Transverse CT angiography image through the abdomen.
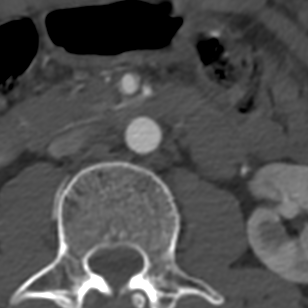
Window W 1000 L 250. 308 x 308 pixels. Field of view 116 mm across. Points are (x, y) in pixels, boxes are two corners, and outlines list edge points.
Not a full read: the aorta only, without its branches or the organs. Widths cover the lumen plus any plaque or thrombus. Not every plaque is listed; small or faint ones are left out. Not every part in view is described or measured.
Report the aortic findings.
Abdominal aorta: (126, 117)-(160, 151)
- finding: unremarkable
- size: about 13 mm across